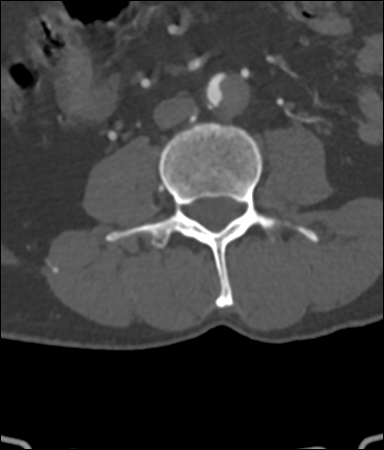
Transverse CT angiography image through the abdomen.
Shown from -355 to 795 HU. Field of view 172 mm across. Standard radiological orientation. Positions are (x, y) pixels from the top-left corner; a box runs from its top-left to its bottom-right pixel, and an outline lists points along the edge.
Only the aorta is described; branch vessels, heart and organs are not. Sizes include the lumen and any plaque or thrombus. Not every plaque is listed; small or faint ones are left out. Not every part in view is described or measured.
Aorta:
Abdominal aorta (207, 75)-(248, 114): dissection, diameter about 19 mm. True lumen: outline (216, 75) (223, 75) (218, 86) (221, 95) (216, 101) (212, 101) (207, 96) (207, 87), along the right anterior wall. False lumen: (234, 95), about 80 HU.
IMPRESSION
Dissection of the abdominal aorta.